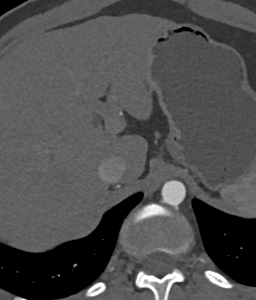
CT angiography of the aorta, axial slice.
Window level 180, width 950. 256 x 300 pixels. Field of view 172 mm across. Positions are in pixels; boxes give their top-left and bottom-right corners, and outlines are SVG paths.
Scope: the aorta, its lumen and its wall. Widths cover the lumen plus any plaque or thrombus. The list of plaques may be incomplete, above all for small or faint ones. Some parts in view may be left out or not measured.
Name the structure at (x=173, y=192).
Contrast-filled lumen of the aorta.
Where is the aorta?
Outline M171 181L179 182L184 187V196L177 204H170L163 200V187L167 182Z.
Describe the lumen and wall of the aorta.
Contrast-filled lumen: about 390 HU.
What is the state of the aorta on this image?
Unremarkable.
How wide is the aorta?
16 x 15 mm.